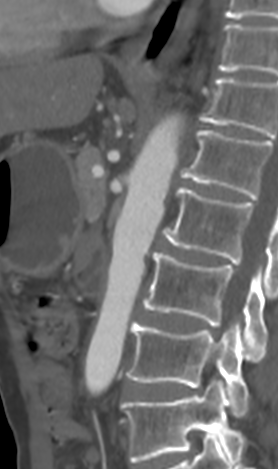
CT angiogram of the abdomen, sagittal view.
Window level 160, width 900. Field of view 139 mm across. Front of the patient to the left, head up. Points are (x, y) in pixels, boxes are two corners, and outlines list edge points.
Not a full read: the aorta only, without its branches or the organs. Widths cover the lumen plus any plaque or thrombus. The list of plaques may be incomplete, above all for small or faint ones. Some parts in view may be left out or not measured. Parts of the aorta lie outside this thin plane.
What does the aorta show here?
Aorta from the diaphragm to the abdominal part outline (171, 113) (179, 113) (183, 118) (184, 139) (163, 201) (163, 217) (143, 258) (144, 275) (134, 300) (116, 375) (106, 389) (90, 392) (85, 382) (85, 358) (107, 285) (113, 231) (127, 193) (124, 179) (149, 132) (161, 118): single lumen, without aneurysm or stenosis, cut off-center by this plane.